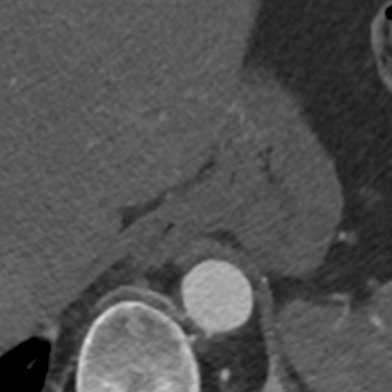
Transverse CT angiography image through the chest.
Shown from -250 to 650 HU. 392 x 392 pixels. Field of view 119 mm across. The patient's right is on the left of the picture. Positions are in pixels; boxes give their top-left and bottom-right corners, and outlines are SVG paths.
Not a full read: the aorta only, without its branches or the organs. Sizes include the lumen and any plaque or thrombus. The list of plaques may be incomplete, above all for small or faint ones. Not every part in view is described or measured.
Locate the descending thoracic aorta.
x1=181 y1=259 x2=253 y2=333.
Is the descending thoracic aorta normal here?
No aneurysm, dissection or stenosis.
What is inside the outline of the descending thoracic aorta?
Lumen: about 330 HU.
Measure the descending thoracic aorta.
About 22 mm across.